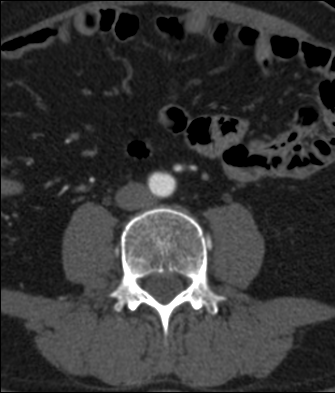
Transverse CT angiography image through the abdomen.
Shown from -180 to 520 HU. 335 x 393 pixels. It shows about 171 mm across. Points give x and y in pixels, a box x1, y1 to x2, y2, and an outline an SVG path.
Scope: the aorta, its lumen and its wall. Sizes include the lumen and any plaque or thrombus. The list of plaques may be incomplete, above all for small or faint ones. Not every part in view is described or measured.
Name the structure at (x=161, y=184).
Patent lumen of the abdominal aorta.
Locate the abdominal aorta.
Outline M155 173L168 174L173 179V189L167 195L153 193L149 187V179Z.
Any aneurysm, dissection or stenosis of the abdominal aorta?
Normal.
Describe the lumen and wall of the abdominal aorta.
Patent lumen: near 350 HU.
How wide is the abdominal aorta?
About 13 mm across.